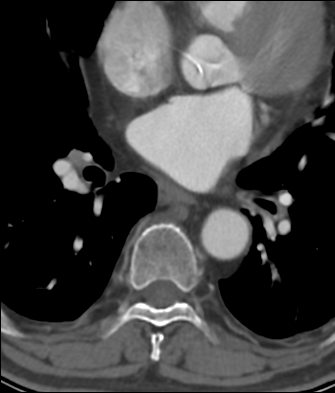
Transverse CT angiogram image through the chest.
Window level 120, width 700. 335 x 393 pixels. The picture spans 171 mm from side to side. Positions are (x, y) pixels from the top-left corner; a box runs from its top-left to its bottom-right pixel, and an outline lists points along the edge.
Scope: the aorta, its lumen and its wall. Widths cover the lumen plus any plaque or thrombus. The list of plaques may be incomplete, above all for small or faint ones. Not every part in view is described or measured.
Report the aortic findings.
Descending aorta (203, 210)-(248, 257): no aneurysm, dissection or stenosis, diameter about 24 mm. Lumen: about 260 HU.